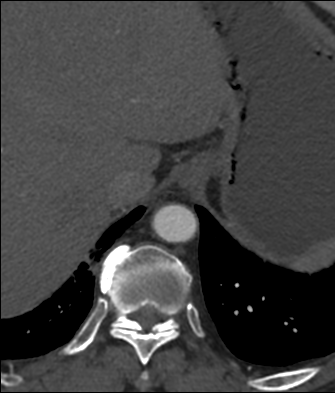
CT angiogram of the aorta, axial slice.
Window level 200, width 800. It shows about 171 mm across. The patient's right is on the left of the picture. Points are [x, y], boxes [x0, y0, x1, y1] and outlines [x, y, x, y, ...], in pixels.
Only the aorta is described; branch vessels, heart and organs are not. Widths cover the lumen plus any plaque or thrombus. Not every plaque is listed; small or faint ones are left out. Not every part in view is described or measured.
Aorta:
Aorta [155, 206, 194, 240]: single lumen, without aneurysm or stenosis, 21 x 18 mm.
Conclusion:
No aneurysm, dissection or stenosis here.